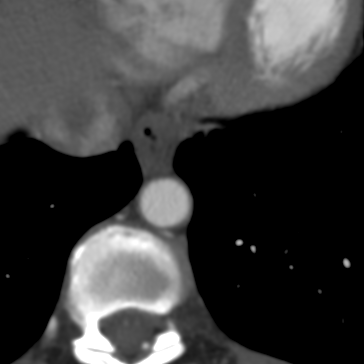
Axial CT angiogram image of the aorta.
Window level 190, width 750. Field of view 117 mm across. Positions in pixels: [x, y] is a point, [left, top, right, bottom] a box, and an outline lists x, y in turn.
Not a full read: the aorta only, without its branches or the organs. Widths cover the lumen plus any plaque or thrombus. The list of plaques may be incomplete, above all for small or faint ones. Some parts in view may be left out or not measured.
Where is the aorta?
[140, 179, 187, 226].
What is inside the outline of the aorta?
Contrast-filled lumen: about 330 HU.
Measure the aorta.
Diameter about 16 mm.
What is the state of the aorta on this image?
Unremarkable.